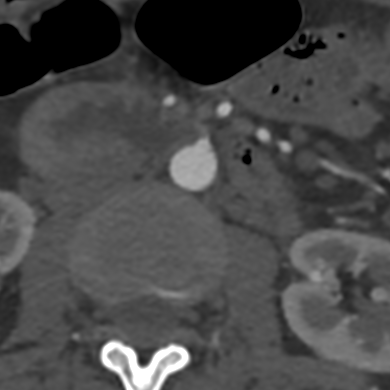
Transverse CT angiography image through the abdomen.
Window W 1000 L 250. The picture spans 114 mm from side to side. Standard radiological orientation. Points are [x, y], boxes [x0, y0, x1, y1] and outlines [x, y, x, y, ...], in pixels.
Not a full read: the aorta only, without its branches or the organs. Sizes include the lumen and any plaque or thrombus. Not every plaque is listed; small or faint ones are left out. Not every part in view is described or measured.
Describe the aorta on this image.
[{"segment": "abdominal aorta", "location": "[171, 145, 214, 188]", "finding": "single lumen, without aneurysm or stenosis", "size": "measuring 14 by 12 mm"}]